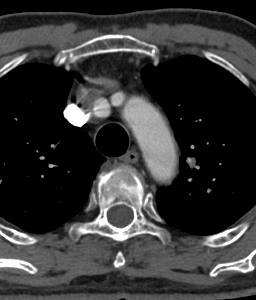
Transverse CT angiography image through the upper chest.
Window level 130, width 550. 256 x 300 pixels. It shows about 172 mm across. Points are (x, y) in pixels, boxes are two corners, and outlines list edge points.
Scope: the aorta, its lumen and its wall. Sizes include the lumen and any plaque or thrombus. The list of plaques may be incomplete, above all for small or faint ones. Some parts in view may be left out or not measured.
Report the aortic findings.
Aortic arch outline (131, 99) (141, 99) (151, 106) (160, 116) (166, 127) (174, 154) (172, 169) (167, 177) (158, 177) (152, 172) (148, 166) (140, 143) (124, 116) (126, 104): no aneurysm, dissection or stenosis, seen along its length, about 20 mm in width.